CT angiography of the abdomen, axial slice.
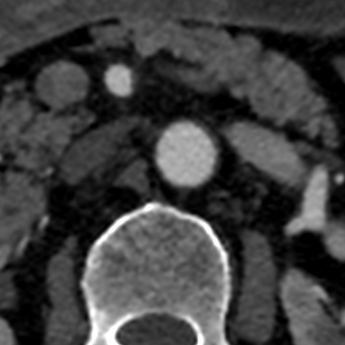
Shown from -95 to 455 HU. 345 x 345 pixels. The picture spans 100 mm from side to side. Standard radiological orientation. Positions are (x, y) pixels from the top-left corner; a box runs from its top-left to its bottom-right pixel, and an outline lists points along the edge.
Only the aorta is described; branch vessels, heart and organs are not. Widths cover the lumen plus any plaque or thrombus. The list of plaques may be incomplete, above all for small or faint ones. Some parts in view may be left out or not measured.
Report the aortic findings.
Abdominal aorta: (158, 125)-(213, 183)
- finding: not aneurysmal, dissected or narrowed
- size: measuring 18 by 16 mm
- patent lumen: about 270 HU